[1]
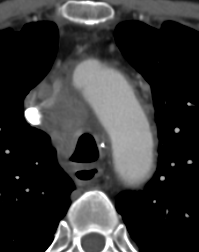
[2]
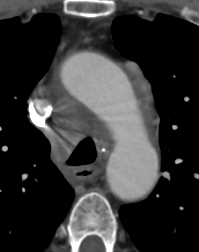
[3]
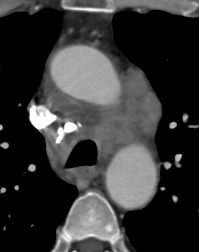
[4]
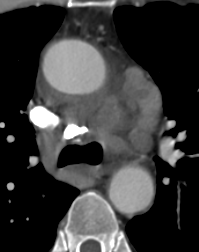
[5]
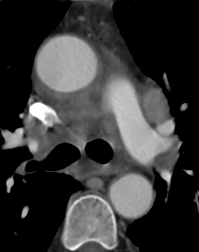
CT angiogram of the aorta, axial stack going downward.
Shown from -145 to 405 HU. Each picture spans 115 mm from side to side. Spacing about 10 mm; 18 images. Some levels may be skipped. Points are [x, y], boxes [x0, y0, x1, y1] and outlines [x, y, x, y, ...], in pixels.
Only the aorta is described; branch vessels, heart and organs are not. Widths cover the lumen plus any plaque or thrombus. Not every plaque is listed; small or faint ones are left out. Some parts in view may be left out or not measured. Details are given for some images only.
Image 1. Aortic arch outline [79, 65, 104, 69, 111, 75, 118, 76, 124, 80, 131, 88, 146, 118, 152, 140, 150, 166, 146, 174, 136, 181, 125, 179, 116, 168, 110, 134, 84, 96, 83, 90, 74, 82, 74, 73]: single lumen, without aneurysm or stenosis, cut lengthwise, about 24 mm wide.
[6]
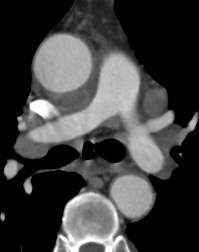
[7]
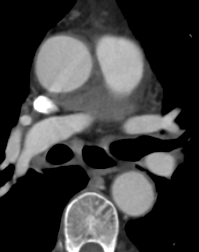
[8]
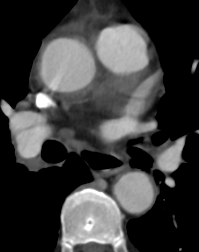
Image 8. Proximal ascending aorta [41, 41, 95, 95]: not aneurysmal, dissected or narrowed, 33 x 32 mm. Descending aorta [113, 169, 157, 213]: no aneurysm, dissection or stenosis, diameter about 26 mm. Lumen: [134, 192]. Non-calcified wall material: [153, 182], on the left anterior side.
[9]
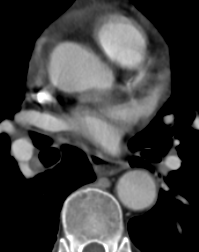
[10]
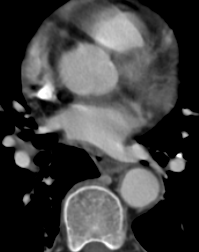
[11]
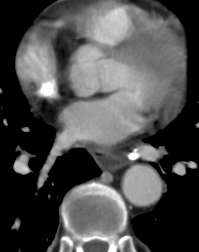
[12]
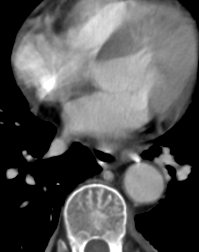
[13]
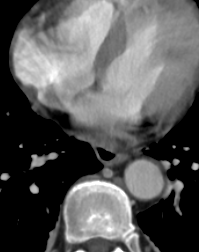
Image 9. Descending aorta [118, 172, 154, 207]: not aneurysmal, dissected or narrowed, about 21 mm across.
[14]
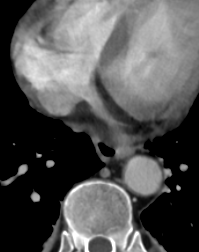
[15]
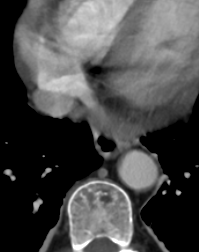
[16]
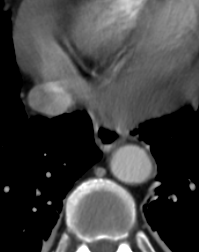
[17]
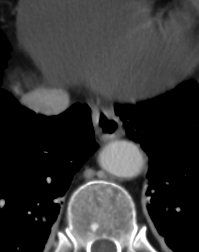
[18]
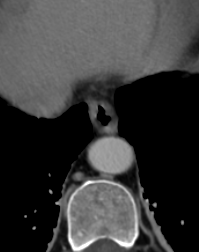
Image 17. Descending aorta [101, 141, 141, 176]: no aneurysm, dissection or stenosis, about 21 mm wide, cut at a slant.
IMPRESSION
No aneurysm, dissection or stenosis on these images. Atherosclerosis, with non-calcified plaque or thrombus.